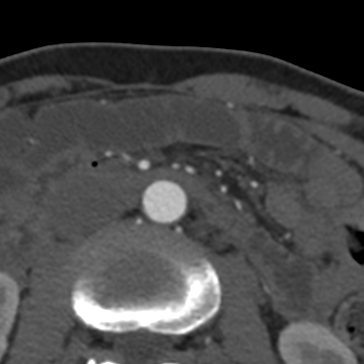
CT angiogram of the abdomen, axial slice.
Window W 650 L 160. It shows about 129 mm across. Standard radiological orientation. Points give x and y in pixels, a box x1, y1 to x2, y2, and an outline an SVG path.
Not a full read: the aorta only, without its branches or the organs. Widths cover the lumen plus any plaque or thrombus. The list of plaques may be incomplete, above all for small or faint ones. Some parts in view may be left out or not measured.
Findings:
Abdominal aorta x1=145 y1=182 x2=184 y2=219: normal, diameter about 14 mm. Contrast-filled lumen: near 310 HU.
Conclusion:
Normal aorta here.